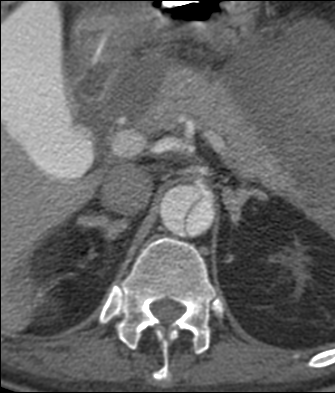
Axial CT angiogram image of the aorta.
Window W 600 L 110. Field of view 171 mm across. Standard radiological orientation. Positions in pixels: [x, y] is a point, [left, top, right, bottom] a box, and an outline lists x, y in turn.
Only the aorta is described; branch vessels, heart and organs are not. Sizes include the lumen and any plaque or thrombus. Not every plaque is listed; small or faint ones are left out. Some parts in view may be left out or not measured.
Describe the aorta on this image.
Aorta [161, 182, 213, 235]: dissection, about 28 mm across. True lumen: outline [198, 182, 202, 183, 213, 196, 211, 198, 213, 218, 200, 233, 189, 235, 186, 231, 187, 217, 193, 207, 202, 198, 208, 196, 198, 188], along the left wall. False lumen: outline [178, 186, 196, 186, 202, 193, 185, 212, 182, 219, 184, 220, 182, 235, 178, 235, 166, 227, 161, 216, 162, 198, 171, 189], on the right side, near 220 HU.